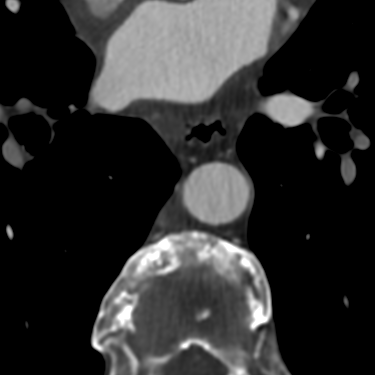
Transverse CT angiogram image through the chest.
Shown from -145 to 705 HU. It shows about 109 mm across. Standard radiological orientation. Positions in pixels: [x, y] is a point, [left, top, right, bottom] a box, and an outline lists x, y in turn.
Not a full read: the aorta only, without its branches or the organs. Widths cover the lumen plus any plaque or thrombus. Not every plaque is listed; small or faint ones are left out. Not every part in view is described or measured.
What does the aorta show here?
Descending thoracic aorta [186, 163, 247, 220]: single lumen, without aneurysm or stenosis, about 18 mm across. Lumen: about 370 HU.